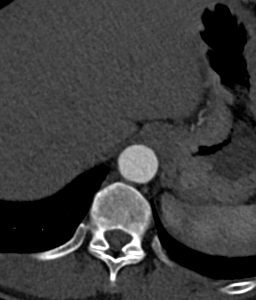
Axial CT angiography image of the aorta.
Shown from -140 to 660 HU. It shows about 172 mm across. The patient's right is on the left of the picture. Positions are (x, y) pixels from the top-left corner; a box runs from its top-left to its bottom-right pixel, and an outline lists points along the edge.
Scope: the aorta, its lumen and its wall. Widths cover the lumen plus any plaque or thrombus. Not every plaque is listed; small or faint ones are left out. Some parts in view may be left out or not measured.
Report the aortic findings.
Aorta (119, 145)-(157, 182): single lumen, without aneurysm or stenosis, diameter about 26 mm. Lumen: about 390 HU.